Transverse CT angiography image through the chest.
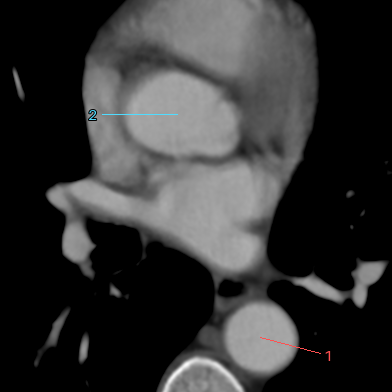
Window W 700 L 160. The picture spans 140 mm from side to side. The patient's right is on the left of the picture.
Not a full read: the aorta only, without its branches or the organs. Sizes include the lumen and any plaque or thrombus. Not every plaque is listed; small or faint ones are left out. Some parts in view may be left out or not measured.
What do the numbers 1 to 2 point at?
1. Contrast-filled lumen of the descending aorta.
2. Contrast-filled lumen of the proximal ascending aorta.
No dissection or stenosis here.